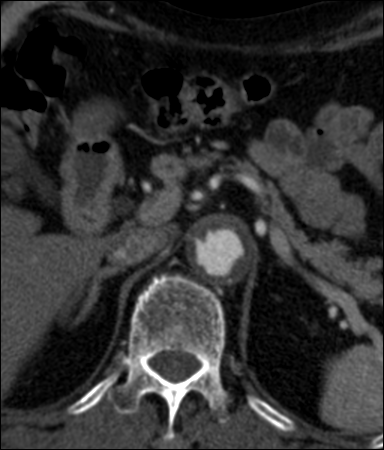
Axial CT angiogram image of the aorta.
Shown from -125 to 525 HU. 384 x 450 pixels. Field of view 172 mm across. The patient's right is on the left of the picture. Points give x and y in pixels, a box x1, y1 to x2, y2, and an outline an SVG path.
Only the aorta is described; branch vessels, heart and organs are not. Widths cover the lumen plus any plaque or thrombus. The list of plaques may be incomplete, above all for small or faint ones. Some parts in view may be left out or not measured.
FINDINGS
Aorta outline M215 219L236 225L248 240L251 251L245 272L234 281L224 284L203 278L194 268L188 253L189 240L194 231L204 222Z: wider than usual, diameter about 28 mm. Patent lumen: (x=219, y=252), near 300 HU. Non-calcified plaque or thrombus: (x=239, y=267), nearly circumferential.
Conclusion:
Mild dilatation of the aorta. Atherosclerosis, with non-calcified plaque or thrombus.